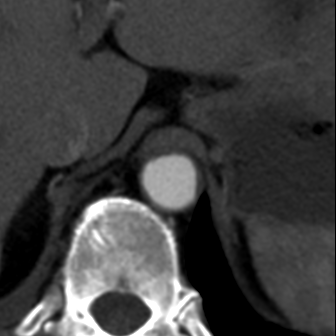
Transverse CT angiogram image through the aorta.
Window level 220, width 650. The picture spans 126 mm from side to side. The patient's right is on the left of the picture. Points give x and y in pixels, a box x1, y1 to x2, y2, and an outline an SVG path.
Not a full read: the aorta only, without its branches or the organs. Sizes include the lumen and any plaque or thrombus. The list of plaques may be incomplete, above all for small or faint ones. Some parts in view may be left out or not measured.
Aorta:
Aorta outline M162 157H185L194 170V194L177 208L155 202L143 182L146 166Z: not aneurysmal, dissected or narrowed, 20 x 19 mm.
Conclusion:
No aneurysm, dissection or stenosis here.